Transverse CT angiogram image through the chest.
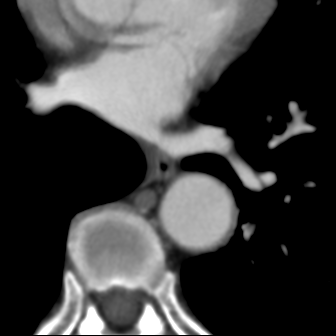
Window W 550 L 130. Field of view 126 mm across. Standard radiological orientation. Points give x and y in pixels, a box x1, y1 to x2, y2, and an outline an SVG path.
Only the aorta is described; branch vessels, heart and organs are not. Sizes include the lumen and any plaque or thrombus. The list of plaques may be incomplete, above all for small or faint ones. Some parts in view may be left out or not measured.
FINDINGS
Descending thoracic aorta x1=163 y1=178 x2=230 y2=246: no aneurysm, dissection or stenosis, about 26 mm across. Lumen: near 230 HU.
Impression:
No aneurysm, dissection or stenosis here.